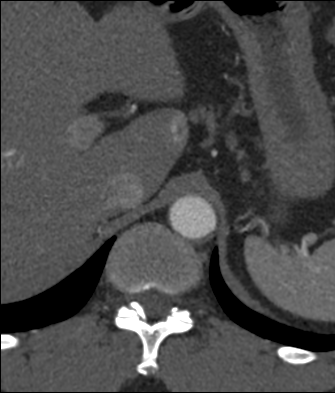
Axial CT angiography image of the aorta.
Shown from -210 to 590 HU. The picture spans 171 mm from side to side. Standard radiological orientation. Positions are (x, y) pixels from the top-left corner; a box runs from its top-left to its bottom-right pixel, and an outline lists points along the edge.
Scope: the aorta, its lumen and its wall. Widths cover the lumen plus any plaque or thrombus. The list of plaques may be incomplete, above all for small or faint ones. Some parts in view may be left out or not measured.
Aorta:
Aorta outline (184, 197) (201, 198) (213, 210) (215, 230) (210, 239) (190, 241) (173, 227) (170, 209) (178, 199): single lumen, without aneurysm or stenosis, 26 x 21 mm. Non-calcified wall material: (208, 236), on the left posterior side, about 50 HU.
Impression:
No aneurysm, dissection or stenosis here. Atherosclerosis, with non-calcified plaque or thrombus.